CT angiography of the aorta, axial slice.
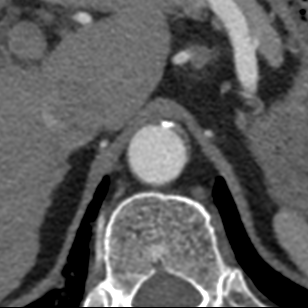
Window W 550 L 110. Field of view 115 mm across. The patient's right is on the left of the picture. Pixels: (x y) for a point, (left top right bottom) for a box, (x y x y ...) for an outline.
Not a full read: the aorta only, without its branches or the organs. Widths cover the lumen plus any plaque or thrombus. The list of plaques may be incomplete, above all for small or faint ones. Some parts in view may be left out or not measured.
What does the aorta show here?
Aorta outline (157 123 172 123 184 129 191 142 191 156 171 180 149 183 131 169 129 142 138 129): single lumen, without aneurysm or stenosis, about 23 mm across. Non-calcified plaque or thrombus: (185 137), on the left anterior side. Wall calcification: (165 124), along the anterior wall.